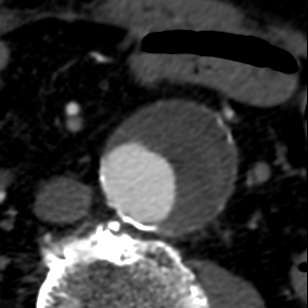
Axial CT angiogram image of the abdomen.
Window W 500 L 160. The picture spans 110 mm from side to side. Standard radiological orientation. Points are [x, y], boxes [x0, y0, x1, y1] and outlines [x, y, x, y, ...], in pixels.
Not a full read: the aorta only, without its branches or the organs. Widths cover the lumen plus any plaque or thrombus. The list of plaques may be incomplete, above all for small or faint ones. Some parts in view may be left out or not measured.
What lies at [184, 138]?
Non-calcified plaque or thrombus in the abdominal aorta.
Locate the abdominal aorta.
[93, 98, 239, 235].
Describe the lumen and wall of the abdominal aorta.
Contrast-filled lumen: outline [126, 143, 139, 143, 161, 156, 173, 172, 173, 204, 168, 215, 156, 223, 141, 223, 121, 210, 119, 203, 116, 206, 108, 204, 112, 196, 104, 190, 101, 161, 116, 147], on the right posterior side. Non-calcified plaque or thrombus: [184, 138], along the left anterior wall, about 40 HU. Wall calcification: [127, 219], on the right posterior side.
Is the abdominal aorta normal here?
Aneurysm.
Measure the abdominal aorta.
Diameter about 50 mm.